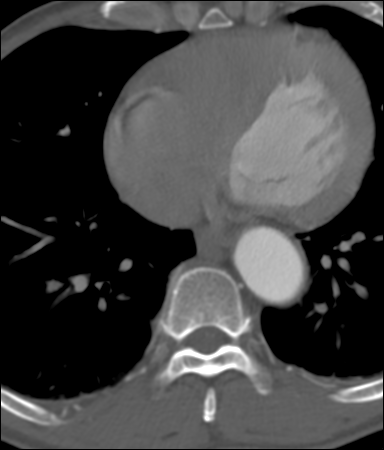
CT angiogram of the chest, axial slice.
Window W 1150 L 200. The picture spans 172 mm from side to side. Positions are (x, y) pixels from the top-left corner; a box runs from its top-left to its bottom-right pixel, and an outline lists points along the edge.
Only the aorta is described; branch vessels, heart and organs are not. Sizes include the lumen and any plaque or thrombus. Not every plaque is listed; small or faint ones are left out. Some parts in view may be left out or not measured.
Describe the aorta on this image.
[{"segment": "descending thoracic aorta", "location": "(237, 230)-(308, 303)", "finding": "not aneurysmal, dissected or narrowed", "size": "about 28 mm wide, cut at a slant", "patent lumen": "about 460 HU"}]